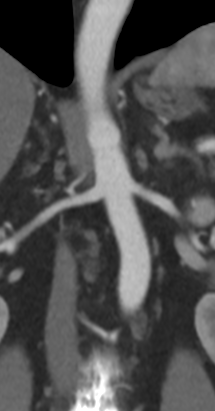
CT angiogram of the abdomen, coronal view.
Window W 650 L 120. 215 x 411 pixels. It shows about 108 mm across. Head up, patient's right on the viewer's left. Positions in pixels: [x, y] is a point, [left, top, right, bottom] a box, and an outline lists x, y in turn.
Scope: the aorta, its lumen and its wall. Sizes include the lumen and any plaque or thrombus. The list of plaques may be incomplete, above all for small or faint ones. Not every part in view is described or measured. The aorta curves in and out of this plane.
Findings:
Aorta from the descending thoracic part to the abdominal part outline [94, 0, 127, 0, 102, 68, 97, 112, 104, 113, 116, 131, 117, 151, 134, 185, 128, 199, 148, 265, 136, 305, 125, 305, 122, 298, 124, 254, 108, 200, 93, 191, 98, 183, 96, 151, 90, 139, 91, 109, 80, 50]: normal, only partly in this plane.
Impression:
Normal aorta here.